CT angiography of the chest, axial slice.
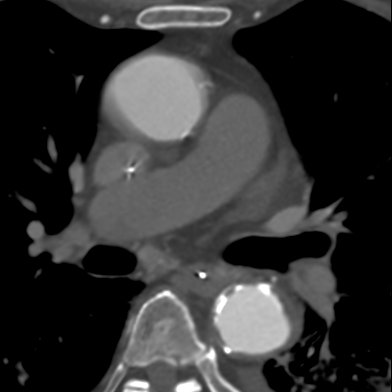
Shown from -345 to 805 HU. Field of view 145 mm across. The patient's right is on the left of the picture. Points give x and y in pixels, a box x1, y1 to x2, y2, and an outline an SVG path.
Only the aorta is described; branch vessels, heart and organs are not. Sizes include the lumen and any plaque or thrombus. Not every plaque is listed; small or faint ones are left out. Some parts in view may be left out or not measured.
Findings:
Ascending aorta outline M145 55L180 58L195 66L206 84L200 117L193 128L174 143L151 137L131 141L109 121L105 113V95L114 75L129 62Z: slightly wide (borderline), with no dissection or stenosis, 38 x 33 mm. Patent lumen: about 390 HU. Non-calcified wall material: outline M106 103L145 138L142 141L127 139L109 121L105 113Z, along the right posterior wall, near 90 HU.
Descending thoracic aorta outline M236 282L278 285L291 300L297 314V327L291 341L280 352L258 359H243L223 350L212 328V304L226 285Z: wider than usual, 32 x 29 mm. Patent lumen: (x=254, y=323). Wall calcification: (x=220, y=306), along the right anterior wall; (x=228, y=350), along the right posterior wall.
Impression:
Borderline calibre of the ascending aorta. Mild dilatation of the descending thoracic aorta. Calcified and non-calcified wall material.